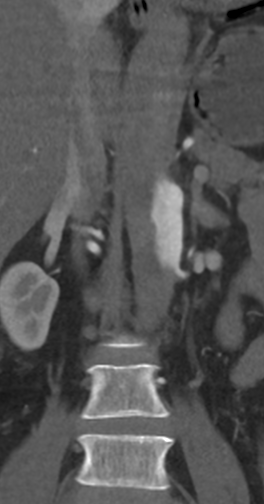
CT angiogram of the abdomen, coronal view.
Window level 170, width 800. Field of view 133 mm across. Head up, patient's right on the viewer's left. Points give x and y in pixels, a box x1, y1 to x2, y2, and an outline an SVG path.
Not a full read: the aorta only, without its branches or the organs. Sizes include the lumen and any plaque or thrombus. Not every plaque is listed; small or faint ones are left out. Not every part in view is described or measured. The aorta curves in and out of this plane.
FINDINGS
Aorta from the descending thoracic part to the abdominal part outline M166 15L186 17L179 19L189 30L187 56L178 60L185 66L178 68L169 96L164 163L181 190L182 242L173 295L153 330L142 331L127 195L119 181L126 169L119 155L127 94L122 90L134 53Z: dissection, up to about 27 mm wide on this picture. True lumen: (x=168, y=214). False lumen: (x=148, y=105), near 60 HU.
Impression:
Dissection of the descending aorta and abdominal aorta.